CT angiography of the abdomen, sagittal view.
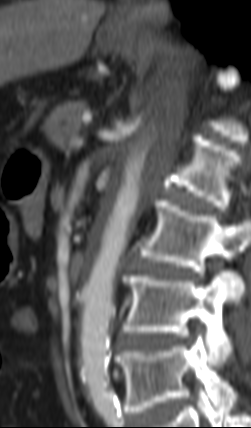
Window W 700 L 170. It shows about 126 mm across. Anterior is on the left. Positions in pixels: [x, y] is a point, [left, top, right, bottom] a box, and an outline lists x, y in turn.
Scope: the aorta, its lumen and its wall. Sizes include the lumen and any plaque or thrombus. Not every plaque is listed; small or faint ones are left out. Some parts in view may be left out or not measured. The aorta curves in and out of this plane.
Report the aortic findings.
Abdominal aorta outline [171, 73, 186, 76, 189, 109, 160, 170, 147, 174, 146, 204, 114, 290, 107, 367, 121, 410, 93, 412, 77, 374, 73, 296, 99, 191, 109, 184, 120, 143, 137, 130, 137, 114, 148, 99, 143, 96]: non-enhancing wall thickening beside a narrowed lumen, only partly in this plane. Lumen: outline [135, 158, 139, 159, 136, 200, 111, 281, 111, 315, 103, 346, 107, 350, 103, 356, 104, 366, 108, 369, 106, 387, 115, 411, 99, 412, 88, 383, 83, 381, 81, 336, 85, 303, 78, 297, 90, 280, 105, 231, 125, 184, 127, 168], near 300 HU. Wall thickening: outline [78, 301, 84, 303, 80, 337, 77, 336, 76, 330]; [117, 272]; outline [171, 73, 185, 76, 187, 114, 180, 134, 170, 154, 163, 156, 160, 170, 147, 174, 151, 182, 146, 204, 126, 242, 143, 158, 135, 157, 128, 164, 89, 280, 78, 290, 89, 231, 102, 191, 117, 165, 120, 144, 137, 132, 138, 112]. Calcified plaque: [106, 361]; [116, 402].